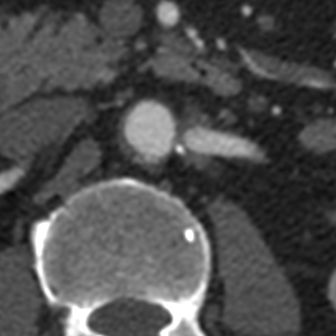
Axial CT angiogram image of the abdomen.
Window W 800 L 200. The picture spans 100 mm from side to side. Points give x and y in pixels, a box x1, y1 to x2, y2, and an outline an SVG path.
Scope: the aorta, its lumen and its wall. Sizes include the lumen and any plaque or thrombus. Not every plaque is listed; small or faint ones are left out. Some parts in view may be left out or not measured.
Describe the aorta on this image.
Abdominal aorta: outline M142 103L158 105L168 113L175 131L186 140V151L181 156L140 165L124 149L121 131Z
- finding: not aneurysmal, dissected or narrowed
- size: measuring 19 by 17 mm
- contrast-filled lumen: outline M143 103L163 108L172 124L168 149L153 157L131 143L126 133L128 118Z
- non-calcified wall material: outline M123 133L143 154L139 160L121 144Z, on the right posterior side, near 70 HU